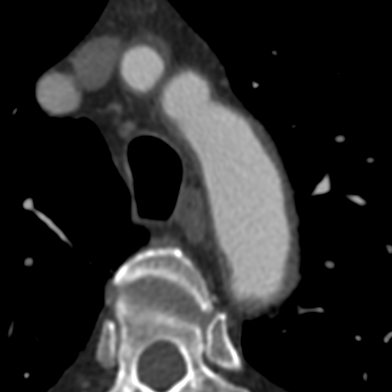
Transverse CT angiography image through the upper chest.
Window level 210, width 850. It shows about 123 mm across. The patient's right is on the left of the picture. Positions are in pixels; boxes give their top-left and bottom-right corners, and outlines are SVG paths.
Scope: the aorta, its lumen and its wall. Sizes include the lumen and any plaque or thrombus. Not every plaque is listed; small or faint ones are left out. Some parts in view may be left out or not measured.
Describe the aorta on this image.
[{"segment": "aortic arch", "location": "outline M192 87H202L210 104L221 106L247 124L277 173L287 250L279 282L266 295L240 293L235 288L233 262L222 248L216 229L203 162L179 119V111Z", "finding": "no aneurysm, dissection or stenosis", "size": "cut lengthwise, about 22 mm wide"}]